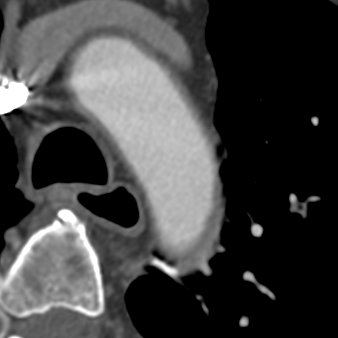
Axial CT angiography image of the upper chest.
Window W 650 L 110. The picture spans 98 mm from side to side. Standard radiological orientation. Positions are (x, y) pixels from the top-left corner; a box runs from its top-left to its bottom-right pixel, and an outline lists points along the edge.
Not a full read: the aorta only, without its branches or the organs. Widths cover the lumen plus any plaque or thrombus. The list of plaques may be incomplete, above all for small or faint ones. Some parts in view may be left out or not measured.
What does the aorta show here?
Aortic arch: outline (100, 39) (128, 42) (150, 60) (176, 90) (204, 139) (211, 164) (211, 197) (202, 228) (190, 241) (173, 243) (164, 234) (150, 192) (120, 141) (81, 100) (74, 72) (81, 56)
- finding: not aneurysmal, dissected or narrowed
- size: cut lengthwise, about 22 mm wide
- contrast-filled lumen: near 260 HU